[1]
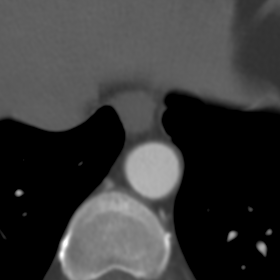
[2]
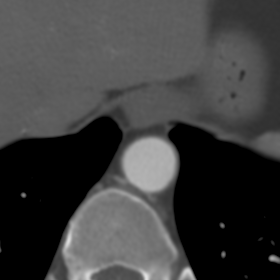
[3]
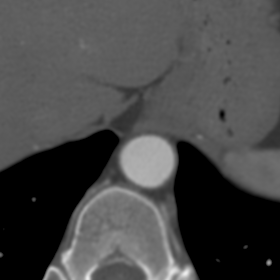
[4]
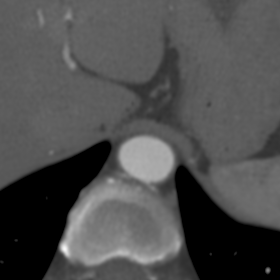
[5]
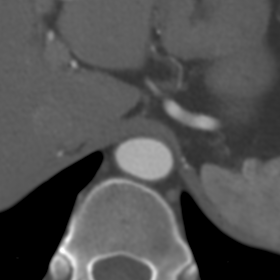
CT angiogram of the aorta, axial stack going downward.
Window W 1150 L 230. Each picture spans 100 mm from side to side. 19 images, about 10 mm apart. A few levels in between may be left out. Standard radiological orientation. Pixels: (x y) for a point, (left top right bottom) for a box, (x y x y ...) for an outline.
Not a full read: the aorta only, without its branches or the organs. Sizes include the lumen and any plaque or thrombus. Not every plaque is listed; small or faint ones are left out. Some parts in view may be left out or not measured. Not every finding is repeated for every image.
Image 1. Aorta (126 142 179 197): no aneurysm, dissection or stenosis, about 20 mm across.
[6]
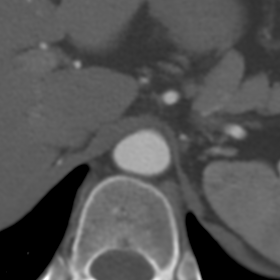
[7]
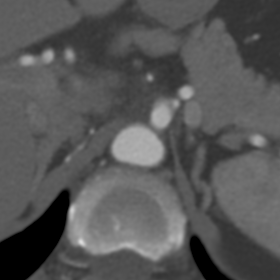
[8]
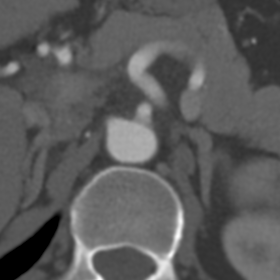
Image 6. Aorta (115 129 170 175): single lumen, without aneurysm or stenosis, 20 x 16 mm.
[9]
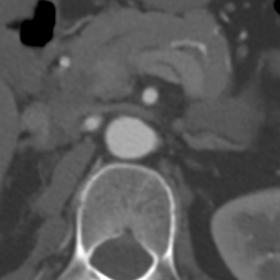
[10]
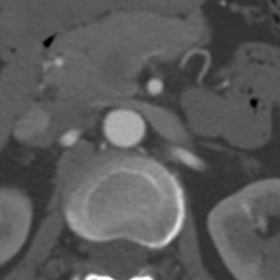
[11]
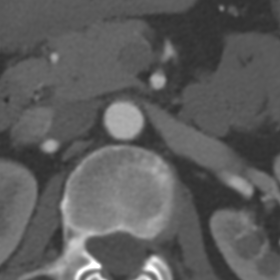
Image 9. Abdominal aorta (105 116 153 158): no aneurysm, dissection or stenosis, 18 x 15 mm.
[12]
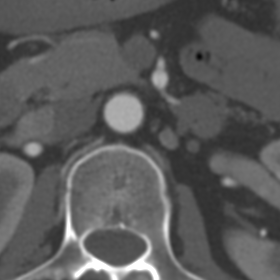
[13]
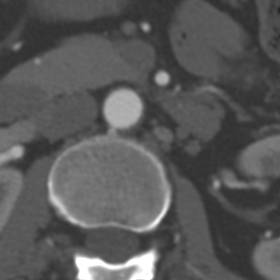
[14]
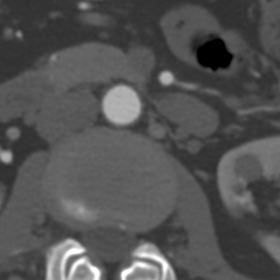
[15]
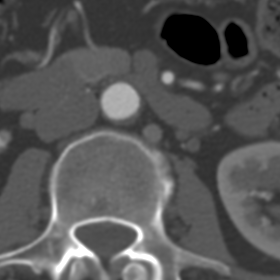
Image 14. Abdominal aorta (102 86 140 124): single lumen, without aneurysm or stenosis, diameter about 14 mm.
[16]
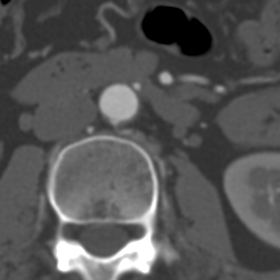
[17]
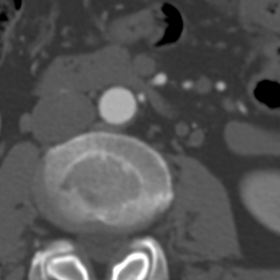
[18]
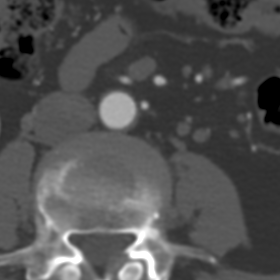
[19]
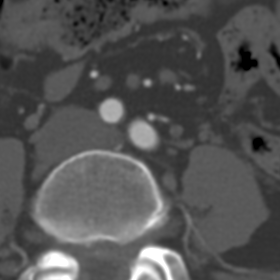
Image 16. Abdominal aorta (100 84 138 124): not aneurysmal, dissected or narrowed, 15 x 14 mm.
Summary:
No aneurysm, dissection or stenosis on these images. Atherosclerosis, with non-calcified plaque or thrombus.